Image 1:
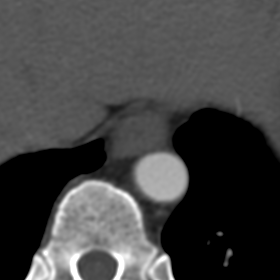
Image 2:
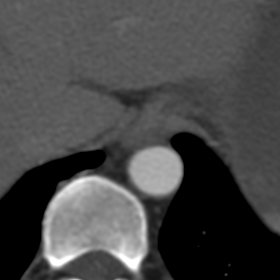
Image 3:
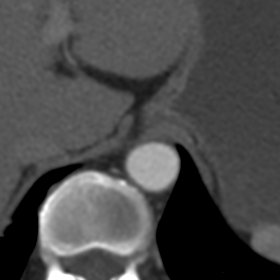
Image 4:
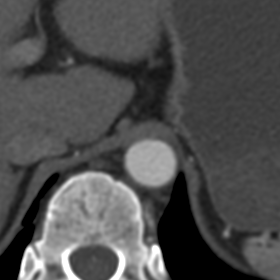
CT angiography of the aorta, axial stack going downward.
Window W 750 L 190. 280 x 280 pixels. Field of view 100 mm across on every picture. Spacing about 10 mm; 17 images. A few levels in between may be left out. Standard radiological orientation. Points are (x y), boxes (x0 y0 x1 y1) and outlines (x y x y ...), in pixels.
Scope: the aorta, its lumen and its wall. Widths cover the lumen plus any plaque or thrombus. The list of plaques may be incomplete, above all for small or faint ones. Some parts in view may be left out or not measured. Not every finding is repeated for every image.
Image 1. Aorta (138 154 184 198): normal, measuring 18 by 16 mm.
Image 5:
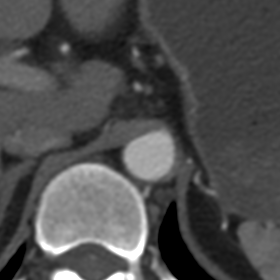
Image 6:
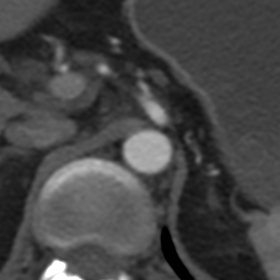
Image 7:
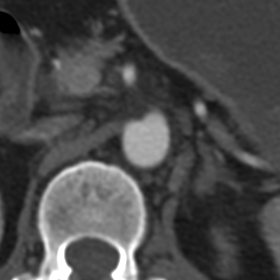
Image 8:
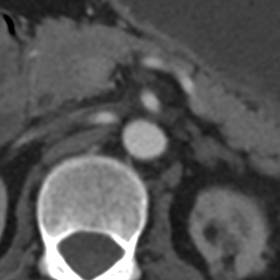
Image 5. Aorta (127 133 171 177): normal, diameter about 16 mm.
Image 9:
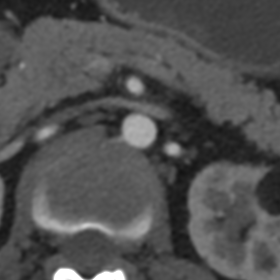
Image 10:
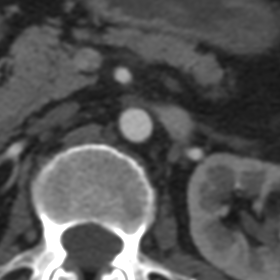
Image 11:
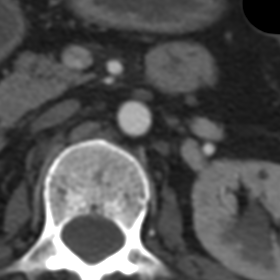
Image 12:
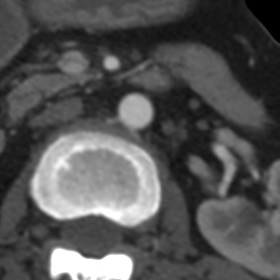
Image 9. Abdominal aorta (125 117 152 144): normal, diameter about 10 mm.
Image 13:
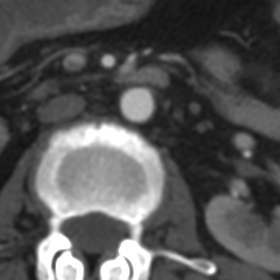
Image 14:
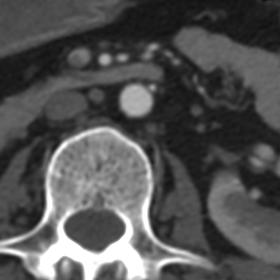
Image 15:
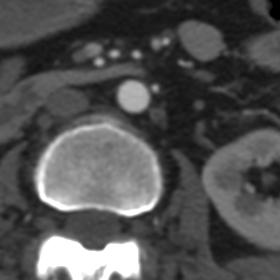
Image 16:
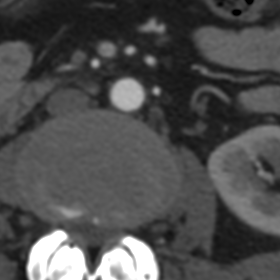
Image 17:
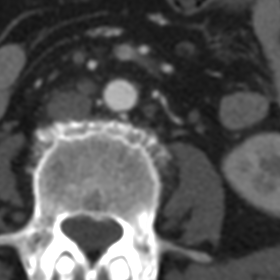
Image 16. Abdominal aorta (114 81 141 108): normal, about 10 mm across.
Summary:
Normal aorta on these images.